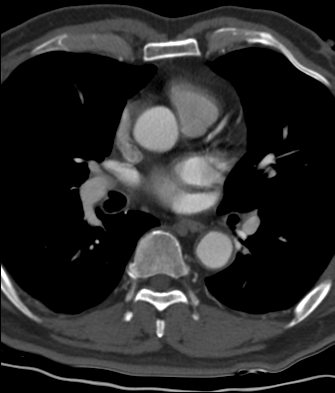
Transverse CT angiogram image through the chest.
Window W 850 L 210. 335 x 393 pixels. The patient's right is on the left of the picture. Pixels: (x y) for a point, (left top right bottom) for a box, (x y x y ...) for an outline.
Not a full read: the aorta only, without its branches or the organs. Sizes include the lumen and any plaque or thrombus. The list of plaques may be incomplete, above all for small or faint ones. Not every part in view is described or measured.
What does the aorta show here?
Proximal ascending aorta outline (154 107 164 107 175 118 177 134 175 140 169 147 153 148 144 146 135 137 134 130 138 119 143 113): no aneurysm, dissection or stenosis.
Descending thoracic aorta outline (208 231 222 231 231 240 231 258 221 268 209 268 202 264 195 256 195 243 197 239): not aneurysmal, dissected or narrowed. Patent lumen: outline (215 232 221 234 230 242 231 250 224 264 210 266 202 261 198 256 197 250 202 240 208 234), near 320 HU. Non-calcified plaque or thrombus: (199 240), on the right anterior side, near 60 HU.